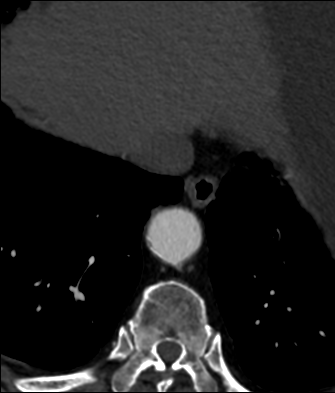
Transverse CT angiography image through the aorta.
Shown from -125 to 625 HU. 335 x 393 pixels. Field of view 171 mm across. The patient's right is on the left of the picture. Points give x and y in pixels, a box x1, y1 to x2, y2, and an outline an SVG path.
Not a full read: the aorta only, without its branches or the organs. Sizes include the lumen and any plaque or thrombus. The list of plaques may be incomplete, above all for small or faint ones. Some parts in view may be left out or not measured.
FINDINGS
Aorta outline M170 210H183L192 215L199 229L197 248L180 262L166 261L151 249L152 240L149 228L152 220L161 212Z: single lumen, without aneurysm or stenosis, about 27 mm across. Patent lumen: about 360 HU.
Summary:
No aneurysm, dissection or stenosis here.